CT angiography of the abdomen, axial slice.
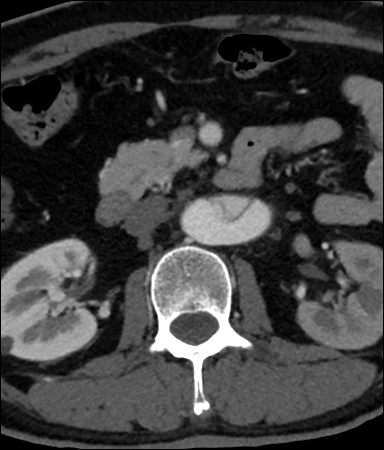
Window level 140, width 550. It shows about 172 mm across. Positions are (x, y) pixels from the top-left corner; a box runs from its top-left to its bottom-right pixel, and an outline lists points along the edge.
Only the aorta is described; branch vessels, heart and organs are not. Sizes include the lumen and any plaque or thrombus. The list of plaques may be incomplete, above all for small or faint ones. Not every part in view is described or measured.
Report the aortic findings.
Abdominal aorta (182, 197)-(269, 243): dissection, with two lumens, seen along its length, about 21 mm in width. True lumen: outline (217, 197) (248, 198) (248, 201) (242, 212) (227, 218) (219, 203) (213, 201) (213, 198). False lumen: (204, 222), about 260 HU.